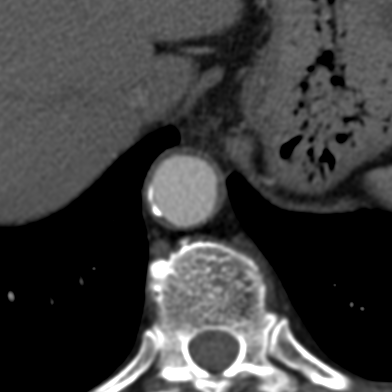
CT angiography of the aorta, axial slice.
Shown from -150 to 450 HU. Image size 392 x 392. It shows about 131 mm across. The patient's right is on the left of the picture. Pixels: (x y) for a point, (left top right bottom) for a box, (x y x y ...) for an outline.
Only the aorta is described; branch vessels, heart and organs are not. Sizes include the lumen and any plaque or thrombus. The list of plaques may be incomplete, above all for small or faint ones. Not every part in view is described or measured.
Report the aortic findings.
Aorta: (148 158 213 225)
- finding: single lumen, without aneurysm or stenosis
- size: about 23 mm across
- patent lumen: about 220 HU
- wall calcification: (156 211), on the right side